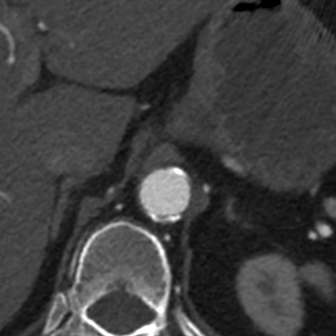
CT angiography of the aorta, axial slice.
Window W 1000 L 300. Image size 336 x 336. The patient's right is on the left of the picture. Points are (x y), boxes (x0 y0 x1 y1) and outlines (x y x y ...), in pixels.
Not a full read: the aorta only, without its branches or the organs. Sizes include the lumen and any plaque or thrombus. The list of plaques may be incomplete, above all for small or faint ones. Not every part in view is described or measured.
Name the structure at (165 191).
Patent lumen of the aorta.
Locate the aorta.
(139 164 189 222).
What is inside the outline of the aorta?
Patent lumen: outline (167 169 184 177 189 188 186 205 180 211 165 213 146 209 142 203 144 181 157 170), near 510 HU. Wall calcification: (173 218), on the posterior side; (178 171), along the left anterior wall.
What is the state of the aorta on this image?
No aneurysm, dissection or stenosis.